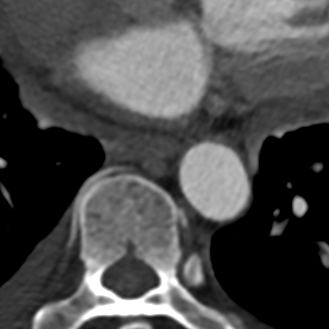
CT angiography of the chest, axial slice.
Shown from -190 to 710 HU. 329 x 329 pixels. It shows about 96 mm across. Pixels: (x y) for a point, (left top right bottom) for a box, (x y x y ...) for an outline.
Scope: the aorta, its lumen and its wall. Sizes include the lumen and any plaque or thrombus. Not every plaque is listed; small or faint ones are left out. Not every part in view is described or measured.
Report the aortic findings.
Descending thoracic aorta outline (200 141 220 141 230 146 247 172 247 204 232 219 207 219 183 193 179 162): normal, measuring 24 by 20 mm.